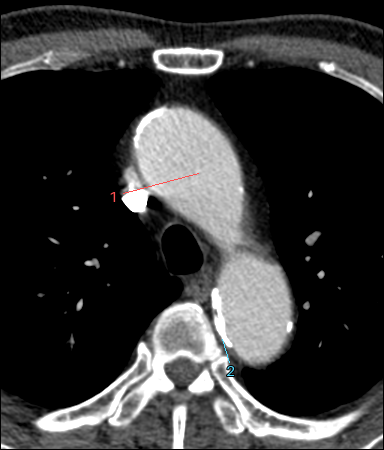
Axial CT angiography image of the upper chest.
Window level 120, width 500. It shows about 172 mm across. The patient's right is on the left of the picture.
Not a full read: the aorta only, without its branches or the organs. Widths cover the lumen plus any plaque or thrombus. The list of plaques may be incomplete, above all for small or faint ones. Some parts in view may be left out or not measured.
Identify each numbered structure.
1. Lumen of the aortic arch.
2. Calcified plaque in the aortic arch.
Mild dilatation of the aortic arch. Atherosclerosis, with aortic wall calcification.